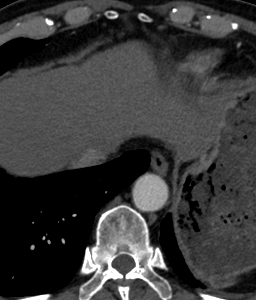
Transverse CT angiography image through the chest.
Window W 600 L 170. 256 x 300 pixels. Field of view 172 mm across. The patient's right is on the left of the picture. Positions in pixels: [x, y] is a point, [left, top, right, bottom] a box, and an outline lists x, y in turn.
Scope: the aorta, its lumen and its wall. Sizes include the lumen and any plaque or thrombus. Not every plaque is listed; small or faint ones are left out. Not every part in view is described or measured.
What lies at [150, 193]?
Contrast-filled lumen of the descending aorta.
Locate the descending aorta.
Outline [146, 175, 157, 176, 166, 187, 165, 200, 160, 206, 152, 210, 143, 210, 139, 208, 134, 200, 136, 183, 140, 178].
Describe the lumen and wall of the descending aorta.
Contrast-filled lumen: near 250 HU.
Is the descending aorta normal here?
No aneurysm, dissection or stenosis.
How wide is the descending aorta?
About 23 mm across.